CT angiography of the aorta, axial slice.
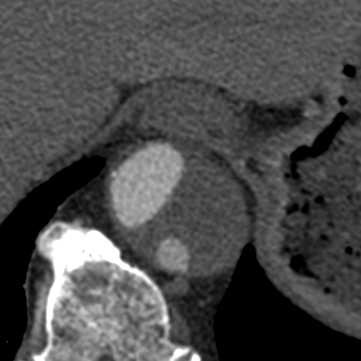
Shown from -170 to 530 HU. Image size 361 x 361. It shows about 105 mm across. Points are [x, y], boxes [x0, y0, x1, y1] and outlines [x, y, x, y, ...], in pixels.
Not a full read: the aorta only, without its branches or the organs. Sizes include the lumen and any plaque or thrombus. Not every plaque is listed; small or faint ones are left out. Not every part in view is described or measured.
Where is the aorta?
Outline [141, 143, 183, 147, 218, 168, 232, 182, 246, 210, 246, 238, 227, 264, 211, 273, 174, 271, 142, 255, 118, 229, 111, 206, 111, 182, 120, 157].
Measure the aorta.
44 x 33 mm.
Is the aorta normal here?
Dissection.
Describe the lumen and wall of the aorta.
True lumen: outline [148, 143, 167, 143, 181, 155, 184, 169, 170, 199, 149, 220, 137, 227, 125, 227, 116, 218, 111, 184, 118, 176, 118, 166], along the right anterior wall, near 260 HU. False lumen: outline [166, 240, 171, 246, 177, 241, 184, 247, 187, 257, 181, 261, 181, 268, 162, 264, 159, 247], on the posterior side, about 210 HU. Non-calcified wall material: [207, 216], on the left posterior side, near 30 HU.